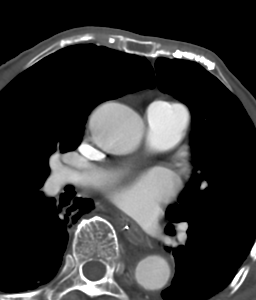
CT angiogram of the chest, axial slice.
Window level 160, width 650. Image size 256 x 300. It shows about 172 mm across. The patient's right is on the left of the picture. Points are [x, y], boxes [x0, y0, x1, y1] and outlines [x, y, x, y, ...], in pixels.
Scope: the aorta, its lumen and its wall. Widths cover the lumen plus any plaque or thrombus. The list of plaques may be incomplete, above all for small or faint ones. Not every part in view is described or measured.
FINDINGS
Proximal ascending aorta [90, 103, 143, 153]: borderline in width, below aneurysm size; no dissection or stenosis, 37 x 33 mm.
Descending aorta [132, 251, 172, 291]: single lumen, without aneurysm or stenosis, diameter about 27 mm. Patent lumen: outline [153, 256, 164, 260, 169, 273, 167, 279, 160, 287, 146, 288, 138, 281, 136, 269, 141, 261]. Non-calcified wall material: [145, 255], along the anterior wall, about 70 HU.
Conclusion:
Borderline calibre of the proximal ascending aorta. Atherosclerosis, with non-calcified plaque or thrombus.